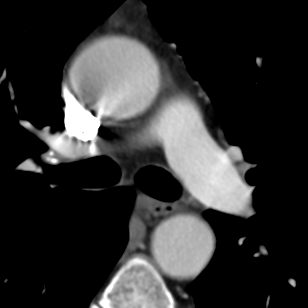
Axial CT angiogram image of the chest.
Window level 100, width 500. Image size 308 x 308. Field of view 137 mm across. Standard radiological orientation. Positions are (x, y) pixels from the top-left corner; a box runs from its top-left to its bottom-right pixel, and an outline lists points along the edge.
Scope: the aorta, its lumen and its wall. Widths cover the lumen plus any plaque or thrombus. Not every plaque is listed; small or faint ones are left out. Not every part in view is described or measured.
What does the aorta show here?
Ascending aorta (70, 39)-(158, 117): slightly wide (borderline), with no dissection or stenosis, 38 x 34 mm. Patent lumen: near 190 HU.
Descending aorta (154, 216)-(211, 274): not aneurysmal, dissected or narrowed, about 26 mm across. Patent lumen: near 200 HU.